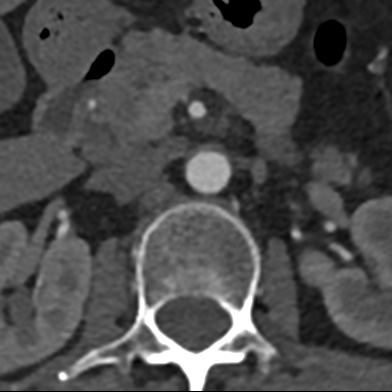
Axial CT angiography image of the abdomen.
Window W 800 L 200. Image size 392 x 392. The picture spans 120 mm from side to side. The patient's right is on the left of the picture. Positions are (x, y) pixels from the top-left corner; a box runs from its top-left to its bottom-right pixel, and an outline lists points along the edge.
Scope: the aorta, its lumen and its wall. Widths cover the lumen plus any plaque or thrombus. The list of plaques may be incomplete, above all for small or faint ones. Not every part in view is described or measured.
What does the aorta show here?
Abdominal aorta: outline (200, 153) (218, 153) (227, 162) (227, 180) (213, 192) (205, 192) (189, 181) (189, 164)
- finding: not aneurysmal, dissected or narrowed
- size: 12 x 12 mm
- contrast-filled lumen: near 320 HU